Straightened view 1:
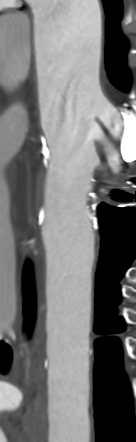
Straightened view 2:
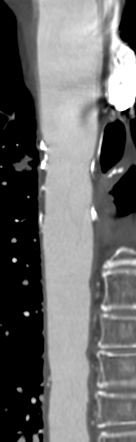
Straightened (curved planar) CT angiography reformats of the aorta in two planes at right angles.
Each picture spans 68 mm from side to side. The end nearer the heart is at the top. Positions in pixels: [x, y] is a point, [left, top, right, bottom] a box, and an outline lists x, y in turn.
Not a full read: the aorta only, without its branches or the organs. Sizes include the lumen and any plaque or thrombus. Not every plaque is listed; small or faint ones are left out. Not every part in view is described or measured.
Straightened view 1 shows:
Aorta from the ascending part to the descending thoracic part [27, 0, 101, 441]: not aneurysmal, dissected or narrowed, up to about 32 mm wide on this picture. Non-calcified plaque or thrombus: [46, 394]; [47, 419]. Calcified plaque: [41, 217]; [45, 150]; [91, 179]; [92, 194].
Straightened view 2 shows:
Aorta from the ascending part to the descending thoracic part [37, 0, 102, 441]: single lumen, without aneurysm or stenosis, greatest width here about 32 mm. Non-calcified plaque or thrombus: [48, 377]; [88, 416]. Calcified plaque: [43, 164]; [92, 166]; [93, 212].
Conclusion:
No aneurysm, dissection or stenosis here. Atherosclerosis, with calcified plaque and non-calcified plaque or thrombus.